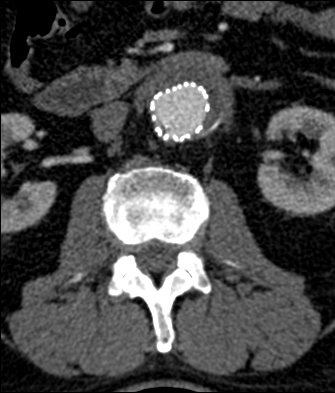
Axial CT angiography image of the abdomen.
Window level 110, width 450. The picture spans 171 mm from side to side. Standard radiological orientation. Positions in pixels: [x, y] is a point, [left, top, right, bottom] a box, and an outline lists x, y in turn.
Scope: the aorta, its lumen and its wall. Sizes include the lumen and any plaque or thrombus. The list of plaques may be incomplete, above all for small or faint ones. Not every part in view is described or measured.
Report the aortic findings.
[{"segment": "abdominal aorta", "location": "outline [180, 68, 203, 69, 214, 79, 220, 92, 220, 109, 216, 116, 216, 126, 213, 129, 195, 129, 169, 135, 157, 119, 157, 85, 168, 73]", "finding": "aneurysmal dilatation", "size": "measuring 36 by 33 mm", "patent lumen": "outline [188, 85, 198, 90, 206, 99, 203, 105, 206, 112, 192, 131, 169, 135, 157, 119, 156, 100, 164, 93, 173, 92], on the right posterior side, near 200 HU", "non-calcified plaque or thrombus": "outline [180, 68, 203, 69, 214, 79, 219, 89, 220, 109, 215, 120, 206, 129, 203, 128, 202, 122, 208, 109, 208, 98, 207, 92, 201, 89, 199, 84, 194, 80, 190, 82, 182, 80, 176, 85, 168, 85, 162, 93, 157, 89, 159, 82, 168, 73], along the left anterior wall, near 30 HU"}]